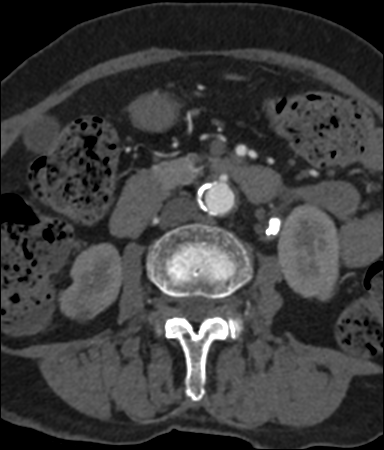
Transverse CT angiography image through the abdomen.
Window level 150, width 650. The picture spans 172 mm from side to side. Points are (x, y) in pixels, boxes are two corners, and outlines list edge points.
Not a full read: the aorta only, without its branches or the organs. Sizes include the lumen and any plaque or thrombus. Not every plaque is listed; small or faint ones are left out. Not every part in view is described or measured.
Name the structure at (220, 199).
Lumen of the abdominal aorta.
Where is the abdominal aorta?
Outline (206, 183) (234, 187) (237, 193) (237, 208) (230, 215) (213, 216) (201, 209) (198, 191).
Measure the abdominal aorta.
About 15 mm wide, cut at a slant.
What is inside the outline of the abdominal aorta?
Lumen: outline (213, 184) (228, 186) (233, 192) (233, 206) (222, 215) (210, 210) (205, 204) (206, 192). Wall calcification: (206, 186), along the right anterior wall.
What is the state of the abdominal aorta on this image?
Not aneurysmal, dissected or narrowed.